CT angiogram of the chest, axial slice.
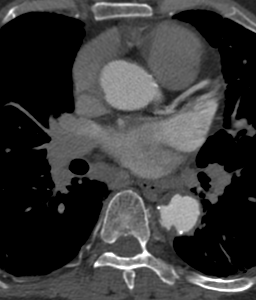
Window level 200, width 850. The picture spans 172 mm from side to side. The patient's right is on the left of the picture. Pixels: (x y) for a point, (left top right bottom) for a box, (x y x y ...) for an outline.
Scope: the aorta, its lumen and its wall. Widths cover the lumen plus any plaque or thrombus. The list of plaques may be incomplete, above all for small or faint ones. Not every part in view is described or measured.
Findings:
Proximal ascending aorta (129 81): no dissection or stenosis seen.
Descending aorta outline (177 194 189 194 193 196 200 205 200 221 198 225 193 230 181 234 176 234 171 229 160 225 162 216 159 212 159 208): single lumen, without aneurysm or stenosis, about 28 mm across. Contrast-filled lumen: outline (176 195 182 198 189 197 197 204 198 214 196 215 194 223 187 230 179 231 175 224 172 223 167 226 163 222 160 207 168 206 172 198), about 350 HU. Non-calcified wall material: (173 227), on the right posterior side. Calcified plaque: (181 232), along the posterior wall.
IMPRESSION
No dissection or stenosis here. Calcified plaque and non-calcified plaque or thrombus.